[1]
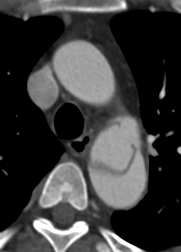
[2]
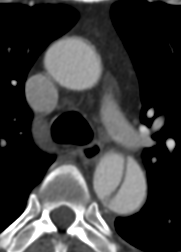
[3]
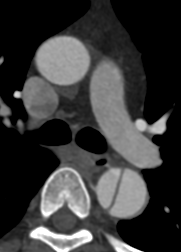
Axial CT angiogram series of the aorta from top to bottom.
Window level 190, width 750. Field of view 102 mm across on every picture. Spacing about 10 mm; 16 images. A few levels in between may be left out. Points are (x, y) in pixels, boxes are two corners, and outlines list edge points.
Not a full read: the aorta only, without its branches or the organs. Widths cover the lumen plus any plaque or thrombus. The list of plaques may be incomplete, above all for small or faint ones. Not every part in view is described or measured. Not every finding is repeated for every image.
Image 2. Ascending aorta (45, 39)-(100, 89): no aneurysm, dissection or stenosis, 32 x 27 mm. Descending thoracic aorta (93, 154)-(145, 212): dissection, 35 x 28 mm. True lumen: (109, 173), on the right anterior side. False lumen: (131, 193), along the left posterior wall, near 300 HU.
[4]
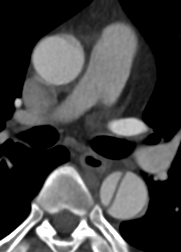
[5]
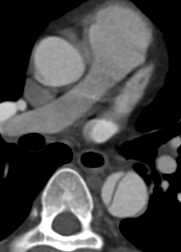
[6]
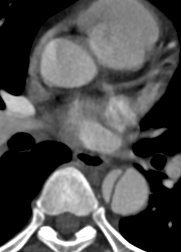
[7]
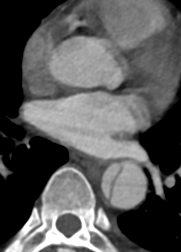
Image 7. Proximal ascending aorta (48, 36)-(121, 88): single lumen, without aneurysm or stenosis, about 29 mm wide, cut at a slant. Descending thoracic aorta (102, 161)-(145, 207): dissection, with two lumens, about 26 mm across. True lumen: (108, 176), along the right wall. False lumen: (129, 188), about 290 HU.
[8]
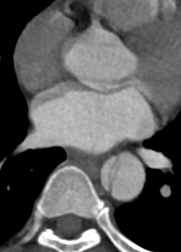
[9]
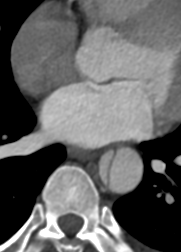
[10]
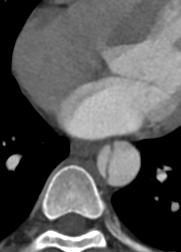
Image 10. Descending thoracic aorta (98, 142)-(139, 185): dissected, with a true and a false lumen, about 24 mm across. True lumen: (104, 157), along the right wall. False lumen: (123, 167), on the left side, near 300 HU.
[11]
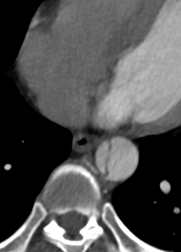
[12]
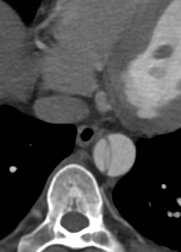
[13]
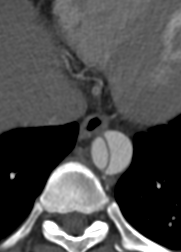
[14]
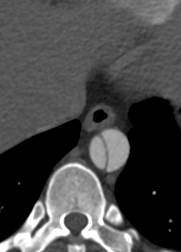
Image 12. Descending thoracic aorta (95, 135)-(134, 175): dissection, about 23 mm across. True lumen: (102, 154), on the right side. False lumen: (122, 154), along the left wall, about 280 HU.
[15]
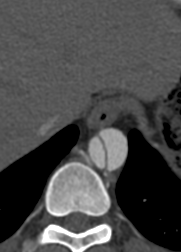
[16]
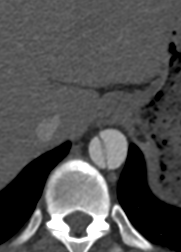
Image 16. Aorta (90, 130)-(126, 167): dissection, with two lumens, about 22 mm across. True lumen: (96, 151), on the right side. False lumen: (116, 147), along the left wall, near 280 HU.
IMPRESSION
Dissection of the descending thoracic aorta, seen from images 1 to 16, widest on image 1 (short axis about 31 mm). Stanford type B dissection, since the ascending aorta is not involved.